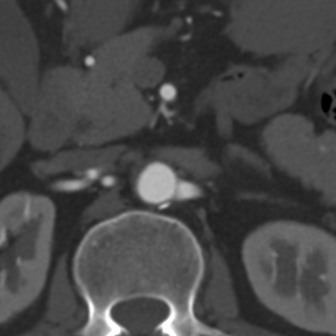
Axial CT angiography image of the abdomen.
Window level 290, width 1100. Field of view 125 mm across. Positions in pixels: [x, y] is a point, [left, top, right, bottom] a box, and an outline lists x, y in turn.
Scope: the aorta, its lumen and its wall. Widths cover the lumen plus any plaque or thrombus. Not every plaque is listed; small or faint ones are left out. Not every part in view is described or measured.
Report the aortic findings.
Abdominal aorta [130, 160, 184, 208]: single lumen, without aneurysm or stenosis, short axis about 16 mm (oblique cut). Lumen: outline [153, 162, 168, 166, 175, 177, 182, 180, 184, 195, 181, 198, 173, 197, 167, 204, 160, 204, 148, 203, 139, 195, 137, 180]. Non-calcified wall material: outline [145, 160, 150, 163, 139, 174, 136, 188, 133, 189, 130, 185, 131, 170], along the right anterior wall, about 40 HU.